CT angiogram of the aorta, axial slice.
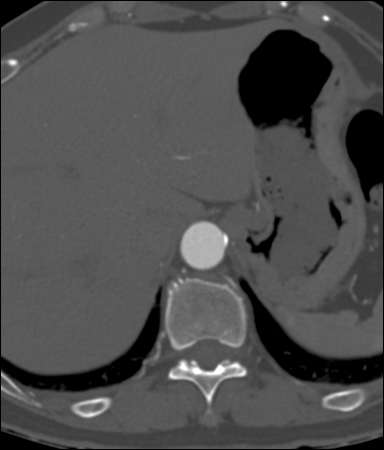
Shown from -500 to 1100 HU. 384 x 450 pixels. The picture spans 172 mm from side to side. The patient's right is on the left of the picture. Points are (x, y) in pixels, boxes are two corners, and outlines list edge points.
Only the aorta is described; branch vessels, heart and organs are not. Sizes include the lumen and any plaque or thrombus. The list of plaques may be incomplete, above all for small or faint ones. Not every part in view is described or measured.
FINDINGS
Aorta (180, 221)-(227, 269): no aneurysm, dissection or stenosis, about 22 mm across. Calcified plaque: (225, 239), on the left side.
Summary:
No aneurysm, dissection or stenosis here. Atherosclerosis, with calcified plaque.